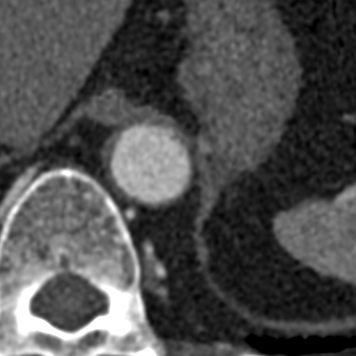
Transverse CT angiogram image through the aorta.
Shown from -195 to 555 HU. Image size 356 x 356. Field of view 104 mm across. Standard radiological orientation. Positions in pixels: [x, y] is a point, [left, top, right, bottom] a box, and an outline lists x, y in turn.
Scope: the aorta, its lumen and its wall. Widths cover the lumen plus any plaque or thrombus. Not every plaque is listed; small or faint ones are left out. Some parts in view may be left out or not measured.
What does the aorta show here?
Aorta [112, 124, 187, 201]: no aneurysm, dissection or stenosis, 24 x 21 mm.